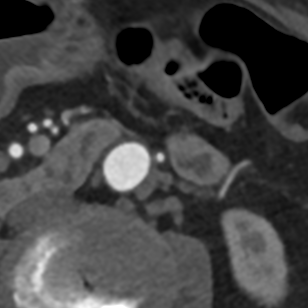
Transverse CT angiogram image through the abdomen.
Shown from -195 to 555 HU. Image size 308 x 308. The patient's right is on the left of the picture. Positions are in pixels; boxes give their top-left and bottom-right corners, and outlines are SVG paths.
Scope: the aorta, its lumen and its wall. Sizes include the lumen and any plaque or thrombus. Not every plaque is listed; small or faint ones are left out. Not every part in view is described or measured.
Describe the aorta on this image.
Abdominal aorta x1=104 y1=144 x2=150 y2=190: not aneurysmal, dissected or narrowed.